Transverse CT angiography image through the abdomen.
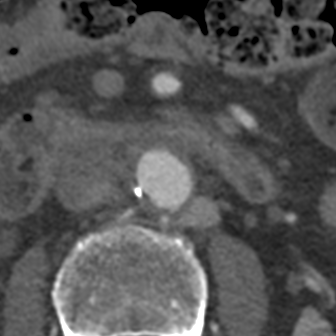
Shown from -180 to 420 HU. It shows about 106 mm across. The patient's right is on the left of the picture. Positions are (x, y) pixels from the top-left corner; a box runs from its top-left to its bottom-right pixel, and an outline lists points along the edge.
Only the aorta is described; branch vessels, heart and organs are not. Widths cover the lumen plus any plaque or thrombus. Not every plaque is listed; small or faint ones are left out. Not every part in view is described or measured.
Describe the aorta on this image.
Abdominal aorta (125, 146)-(199, 219): no aneurysm, dissection or stenosis, about 23 mm across. Patent lumen: (164, 178). Non-calcified plaque or thrombus: (147, 206), nearly circumferential. Wall calcification: (138, 192), on the right side.